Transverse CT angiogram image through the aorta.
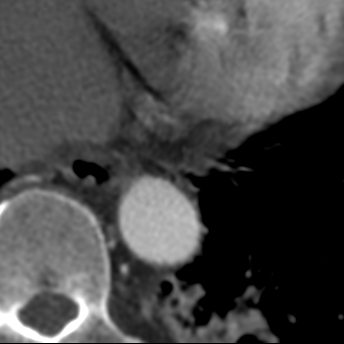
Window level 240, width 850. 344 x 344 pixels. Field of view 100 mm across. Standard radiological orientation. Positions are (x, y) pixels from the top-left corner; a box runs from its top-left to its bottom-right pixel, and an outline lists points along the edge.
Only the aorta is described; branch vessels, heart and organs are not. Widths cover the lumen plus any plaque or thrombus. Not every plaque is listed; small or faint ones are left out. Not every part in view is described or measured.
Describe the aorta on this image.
Aorta outline (140, 178) (167, 180) (196, 211) (198, 243) (184, 260) (151, 262) (140, 258) (123, 239) (118, 209): single lumen, without aneurysm or stenosis, measuring 26 by 22 mm. Patent lumen: near 400 HU.